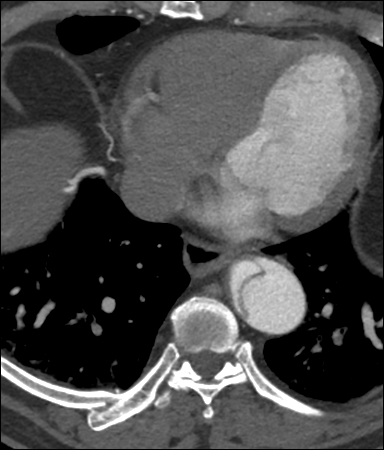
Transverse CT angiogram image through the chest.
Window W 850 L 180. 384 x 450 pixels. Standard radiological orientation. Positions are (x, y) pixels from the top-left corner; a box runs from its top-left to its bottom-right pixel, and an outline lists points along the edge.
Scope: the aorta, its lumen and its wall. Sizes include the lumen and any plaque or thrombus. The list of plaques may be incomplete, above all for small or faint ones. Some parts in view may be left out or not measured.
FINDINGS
Descending thoracic aorta outline (255, 257) (267, 258) (282, 264) (300, 285) (305, 309) (300, 322) (287, 332) (268, 333) (251, 326) (233, 304) (228, 282) (230, 267) (238, 260) (252, 260): dissection, with two lumens. True lumen: (240, 289), on the right anterior side. False lumen: outline (270, 260) (282, 264) (296, 278) (305, 302) (300, 322) (287, 332) (268, 333) (251, 326) (246, 321) (251, 301) (252, 281) (264, 273) (263, 270), on the left posterior side, about 390 HU.
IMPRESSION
Dissection of the descending thoracic aorta.